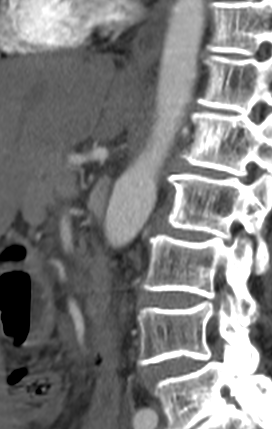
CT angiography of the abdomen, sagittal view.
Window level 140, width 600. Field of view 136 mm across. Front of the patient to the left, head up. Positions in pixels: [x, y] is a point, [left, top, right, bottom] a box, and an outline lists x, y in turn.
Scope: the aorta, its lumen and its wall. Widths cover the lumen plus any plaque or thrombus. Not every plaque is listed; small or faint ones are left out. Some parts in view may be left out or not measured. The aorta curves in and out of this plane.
FINDINGS
Aorta from the descending thoracic part to the abdominal part outline [179, 0, 201, 0, 202, 3, 203, 19, 188, 102, 183, 106, 180, 122, 154, 175, 155, 196, 150, 211, 132, 237, 121, 244, 113, 244, 106, 228, 109, 203, 117, 180, 148, 149, 153, 139, 153, 128, 159, 118, 157, 106, 164, 48, 173, 17, 172, 8]: not aneurysmal, dissected or narrowed, greatest width here about 20 mm.
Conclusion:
No aneurysm, dissection or stenosis here.